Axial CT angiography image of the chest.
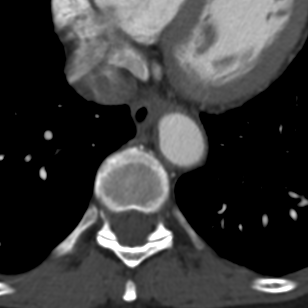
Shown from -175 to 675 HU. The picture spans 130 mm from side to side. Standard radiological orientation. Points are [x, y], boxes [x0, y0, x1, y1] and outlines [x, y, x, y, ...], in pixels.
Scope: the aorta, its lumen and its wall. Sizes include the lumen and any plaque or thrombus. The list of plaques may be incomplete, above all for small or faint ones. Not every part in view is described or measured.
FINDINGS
Descending thoracic aorta [153, 114, 203, 165]: not aneurysmal, dissected or narrowed, short axis about 19 mm (oblique cut).
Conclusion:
No aneurysm, dissection or stenosis here.